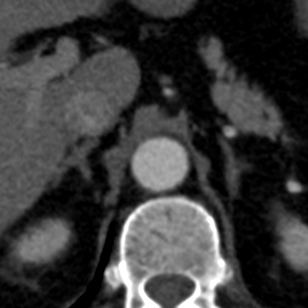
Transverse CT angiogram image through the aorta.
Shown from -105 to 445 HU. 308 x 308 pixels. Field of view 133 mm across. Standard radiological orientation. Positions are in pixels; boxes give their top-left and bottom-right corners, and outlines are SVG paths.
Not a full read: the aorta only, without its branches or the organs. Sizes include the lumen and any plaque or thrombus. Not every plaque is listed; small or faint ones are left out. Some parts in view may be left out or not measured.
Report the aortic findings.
[{"segment": "aorta", "location": "x1=132 y1=138 x2=187 y2=189", "finding": "single lumen, without aneurysm or stenosis", "size": "24 x 22 mm", "patent lumen": "near 250 HU"}]